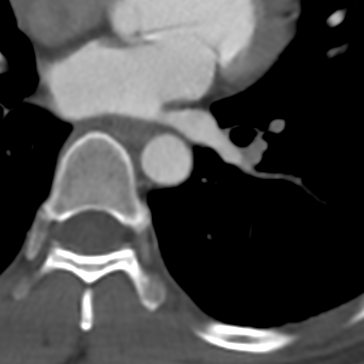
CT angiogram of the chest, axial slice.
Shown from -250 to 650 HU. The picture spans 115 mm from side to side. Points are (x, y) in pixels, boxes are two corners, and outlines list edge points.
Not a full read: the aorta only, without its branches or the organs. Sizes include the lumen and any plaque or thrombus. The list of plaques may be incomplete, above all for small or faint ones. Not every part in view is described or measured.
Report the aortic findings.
Descending aorta (144, 139)-(188, 183): unremarkable, measuring 15 by 14 mm. Contrast-filled lumen: near 380 HU.